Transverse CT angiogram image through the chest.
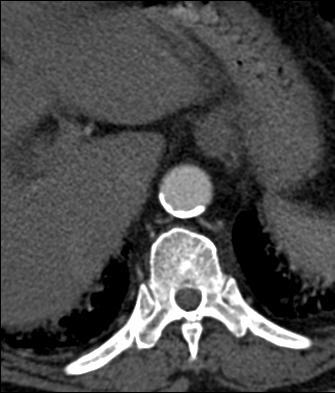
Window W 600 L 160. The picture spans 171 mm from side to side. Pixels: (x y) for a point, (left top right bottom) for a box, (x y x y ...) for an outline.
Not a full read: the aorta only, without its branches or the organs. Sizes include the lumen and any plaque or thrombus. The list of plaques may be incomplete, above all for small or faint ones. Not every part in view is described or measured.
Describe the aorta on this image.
Descending thoracic aorta (159 166 210 218): single lumen, without aneurysm or stenosis, 28 x 26 mm. Contrast-filled lumen: outline (181 166 194 166 207 177 210 184 210 198 206 203 198 203 185 209 178 206 173 208 166 200 161 189 164 178 173 169). Wall calcification: (178 214), on the posterior side.